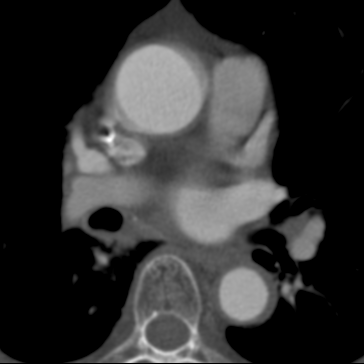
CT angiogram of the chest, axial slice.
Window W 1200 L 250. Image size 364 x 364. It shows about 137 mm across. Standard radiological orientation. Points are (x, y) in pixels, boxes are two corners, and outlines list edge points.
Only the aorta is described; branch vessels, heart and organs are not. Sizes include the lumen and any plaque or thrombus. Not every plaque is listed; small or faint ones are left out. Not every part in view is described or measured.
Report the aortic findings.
Ascending aorta: (114, 44)-(207, 134)
- finding: borderline in width, below aneurysm size; no dissection or stenosis
- size: about 35 mm across
Descending aorta: (217, 264)-(275, 322)
- finding: not aneurysmal, dissected or narrowed
- size: 22 x 21 mm
- patent lumen: (243, 294)
- non-calcified wall material: (271, 290), on the left side, about 50 HU